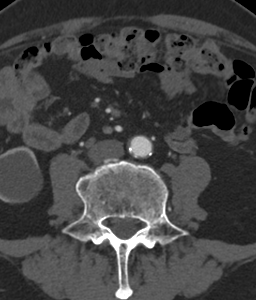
Transverse CT angiogram image through the abdomen.
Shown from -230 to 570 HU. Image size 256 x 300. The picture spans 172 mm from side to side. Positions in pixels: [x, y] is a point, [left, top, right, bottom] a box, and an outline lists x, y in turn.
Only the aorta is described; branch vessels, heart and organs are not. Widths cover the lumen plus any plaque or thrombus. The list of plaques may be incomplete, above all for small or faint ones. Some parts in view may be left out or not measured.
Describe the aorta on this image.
Abdominal aorta: [127, 135, 150, 157]
- finding: not aneurysmal, dissected or narrowed
- size: 16 x 15 mm
- lumen: outline [138, 136, 144, 137, 150, 143, 150, 152, 143, 156, 133, 154, 131, 141], near 340 HU
- wall calcification: [130, 149], along the right posterior wall